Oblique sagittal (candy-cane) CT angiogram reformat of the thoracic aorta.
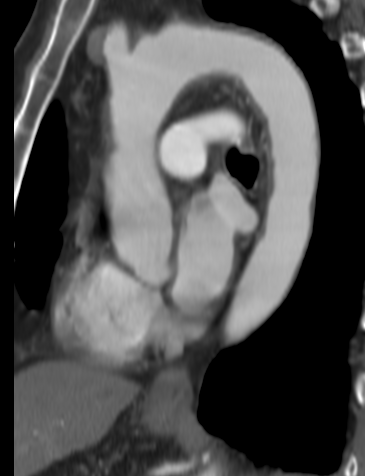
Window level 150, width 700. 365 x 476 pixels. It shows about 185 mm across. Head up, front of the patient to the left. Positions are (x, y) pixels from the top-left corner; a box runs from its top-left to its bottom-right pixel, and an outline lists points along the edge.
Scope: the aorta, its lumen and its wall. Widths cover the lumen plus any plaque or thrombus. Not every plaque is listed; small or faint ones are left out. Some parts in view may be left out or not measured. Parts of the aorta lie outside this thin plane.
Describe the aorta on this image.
Aorta from the ascending part to the descending thoracic part: (101, 21)-(320, 338)
- finding: borderline calibre in the ascending part; not dissected or narrowed
- size: up to about 35 mm wide on this picture
- non-calcified wall material: outline (107, 97) (110, 98) (113, 136) (117, 143) (113, 153) (106, 153) (103, 148) (105, 134) (101, 126) (104, 123) (101, 121) (104, 111) (102, 106); outline (211, 26) (236, 26) (238, 29) (258, 31) (274, 41) (275, 44) (269, 45) (251, 35) (240, 35) (226, 30) (211, 30); outline (269, 142) (272, 143) (272, 156) (275, 163) (273, 167) (275, 184) (269, 203) (266, 205) (265, 194) (267, 191) (265, 189) (269, 180) (266, 178) (266, 174) (269, 172) (267, 170) (269, 155) (267, 145)